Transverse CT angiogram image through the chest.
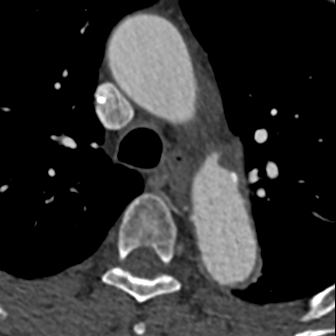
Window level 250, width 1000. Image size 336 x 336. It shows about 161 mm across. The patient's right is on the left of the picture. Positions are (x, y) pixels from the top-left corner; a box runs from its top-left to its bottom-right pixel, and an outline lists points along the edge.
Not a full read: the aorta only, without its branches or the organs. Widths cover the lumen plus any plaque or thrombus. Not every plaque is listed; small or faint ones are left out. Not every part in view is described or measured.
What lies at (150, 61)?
Patent lumen of the ascending aorta.
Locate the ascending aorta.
(109, 15)-(199, 122).
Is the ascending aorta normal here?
Borderline calibre; not dissected or narrowed.
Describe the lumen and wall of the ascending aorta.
Patent lumen: near 400 HU.
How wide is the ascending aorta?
Short axis about 36 mm (oblique cut).
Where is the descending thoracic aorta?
(193, 146)-(255, 283).
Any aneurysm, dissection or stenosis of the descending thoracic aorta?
Single lumen, without aneurysm or stenosis.
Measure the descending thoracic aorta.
Seen along its length, about 26 mm in width.
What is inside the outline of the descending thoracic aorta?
Patent lumen: near 400 HU. Non-calcified plaque or thrombus: (227, 160); (242, 187). Wall calcification: (233, 175).